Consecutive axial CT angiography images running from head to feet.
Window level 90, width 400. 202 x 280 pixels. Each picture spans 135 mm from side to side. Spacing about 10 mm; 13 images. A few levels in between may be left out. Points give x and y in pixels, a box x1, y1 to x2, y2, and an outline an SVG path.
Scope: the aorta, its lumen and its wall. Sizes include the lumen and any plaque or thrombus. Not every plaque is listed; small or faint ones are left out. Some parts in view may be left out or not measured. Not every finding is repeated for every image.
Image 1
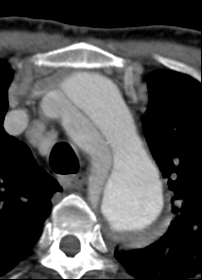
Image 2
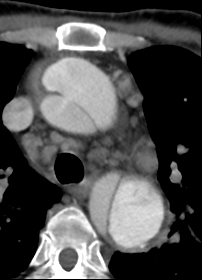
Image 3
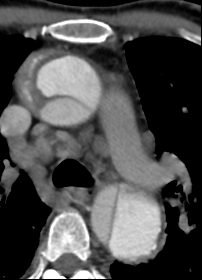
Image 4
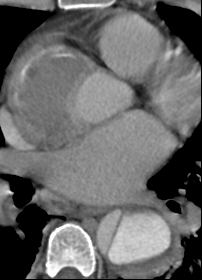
Image 2. Ascending aorta x1=40 y1=57 x2=116 y2=133: dissection, about 49 mm wide, cut at a slant. True lumen: (x=64, y=115), along the right posterior wall. False lumen: (x=94, y=94), on the left anterior side, about 180 HU. Descending thoracic aorta x1=89 y1=173 x2=163 y2=251: aneurysm with dissection, about 46 mm wide, cut at a slant. True lumen: (x=102, y=196), along the right anterior wall. False lumen: (x=136, y=214), along the left wall, about 210 HU.
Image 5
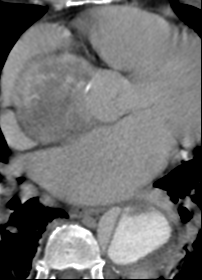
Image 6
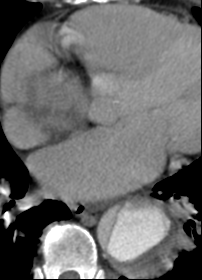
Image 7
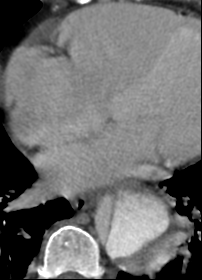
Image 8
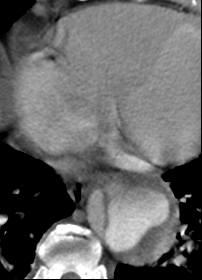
Image 8. Descending thoracic aorta x1=88 y1=175 x2=171 y2=254: dissected and aneurysmal, 56 x 53 mm. True lumen: (x=96, y=214), along the right wall. False lumen: (x=130, y=219), about 190 HU. Non-calcified plaque or thrombus: (x=132, y=182), along the anterior wall.
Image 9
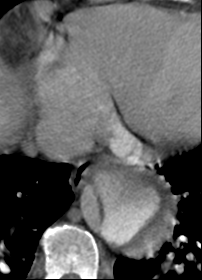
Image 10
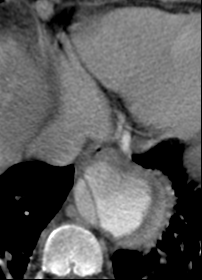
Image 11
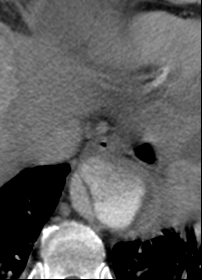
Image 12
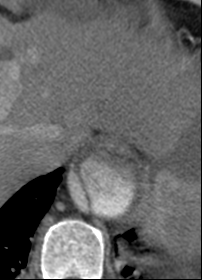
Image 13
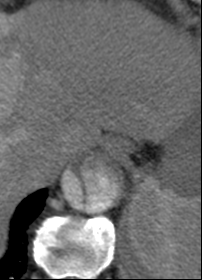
Image 10. Descending thoracic aorta x1=75 y1=162 x2=160 y2=237: aneurysm with dissection, about 48 mm wide, cut at a slant. True lumen: (x=84, y=203). False lumen: (x=113, y=200), near 170 HU. Non-calcified plaque or thrombus: (x=153, y=211), on the left side.
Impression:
Aneurysm of the aortic arch and descending thoracic aorta, seen from images 1 to 13, widest on image 8 (short axis about 53 mm). Dissection of the ascending aorta, aortic arch and descending thoracic aorta, seen from images 1 to 13, widest on image 8 (short axis about 53 mm). The ascending aorta is involved: Stanford type A.